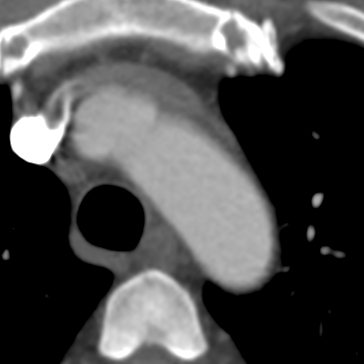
Transverse CT angiogram image through the upper chest.
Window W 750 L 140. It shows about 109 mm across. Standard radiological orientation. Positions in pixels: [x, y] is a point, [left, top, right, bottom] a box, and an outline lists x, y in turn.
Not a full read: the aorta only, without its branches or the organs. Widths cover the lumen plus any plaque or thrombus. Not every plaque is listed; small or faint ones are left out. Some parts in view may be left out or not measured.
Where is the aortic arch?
Outline [102, 93, 119, 93, 150, 104, 159, 122, 181, 126, 199, 135, 253, 187, 268, 222, 268, 259, 252, 281, 225, 281, 219, 277, 118, 156, 87, 154, 82, 149, 80, 109].
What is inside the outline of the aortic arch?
Patent lumen: near 270 HU.
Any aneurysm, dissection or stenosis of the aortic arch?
Normal.
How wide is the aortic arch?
Cut lengthwise, about 25 mm wide.